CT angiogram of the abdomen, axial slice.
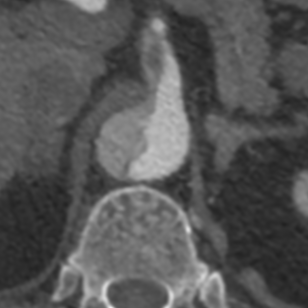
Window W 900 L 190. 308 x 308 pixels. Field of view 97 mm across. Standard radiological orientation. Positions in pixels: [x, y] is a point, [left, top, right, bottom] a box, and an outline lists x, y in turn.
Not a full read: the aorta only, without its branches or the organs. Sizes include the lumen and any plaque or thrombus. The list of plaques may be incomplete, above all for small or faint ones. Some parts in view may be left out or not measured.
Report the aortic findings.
Abdominal aorta [99, 106, 189, 180]: dissection, with two lumens, measuring 30 by 23 mm. True lumen: [168, 137], on the left side, near 370 HU. False lumen: [121, 127], on the right side, near 210 HU.